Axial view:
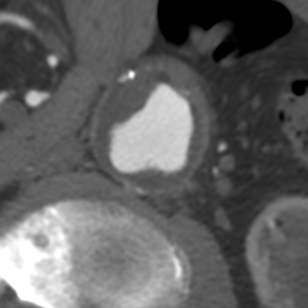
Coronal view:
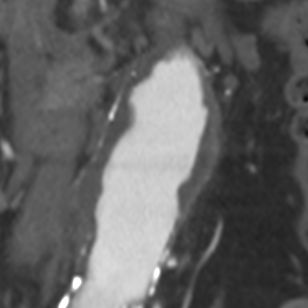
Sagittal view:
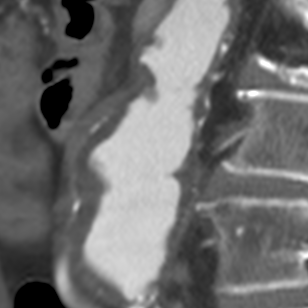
CT angiogram close-ups of the aorta: axial, coronal and sagittal.
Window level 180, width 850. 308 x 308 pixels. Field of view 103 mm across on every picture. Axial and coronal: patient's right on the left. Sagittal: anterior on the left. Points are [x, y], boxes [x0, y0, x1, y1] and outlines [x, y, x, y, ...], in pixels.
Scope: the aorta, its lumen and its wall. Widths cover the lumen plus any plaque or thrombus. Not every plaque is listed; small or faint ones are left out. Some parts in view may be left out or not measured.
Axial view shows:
Abdominal aorta [93, 69, 210, 192]: aneurysm, measuring 40 by 40 mm. Patent lumen: outline [161, 85, 178, 91, 190, 109, 184, 163, 171, 172, 156, 172, 154, 168, 122, 170, 109, 155, 109, 139, 117, 127, 143, 107, 147, 93]. Non-calcified plaque or thrombus: [117, 105], nearly circumferential.
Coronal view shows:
Abdominal aorta outline [157, 14, 184, 25, 172, 40, 200, 58, 200, 79, 217, 84, 205, 93, 221, 114, 219, 159, 183, 203, 164, 286, 128, 306, 75, 306, 72, 277, 88, 233, 71, 192, 102, 148, 104, 117, 134, 57, 165, 40, 153, 33]: aneurysm, greatest width here about 38 mm. Patent lumen: [143, 183]. Non-calcified plaque or thrombus: [91, 185]; [205, 156]. Wall calcification: [76, 282].
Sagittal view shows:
Abdominal aorta [157, 0, 243, 35]: no aneurysm, dissection or stenosis, only partly in this plane. Non-calcified plaque or thrombus: [232, 4].
Abdominal aorta [65, 24, 235, 307]: aneurysmal, up to about 39 mm wide on this picture. Patent lumen: [136, 197]. Non-calcified plaque or thrombus: [88, 186]; [185, 196].
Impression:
Aneurysm of the abdominal aorta. Calcified plaque and non-calcified plaque or thrombus.